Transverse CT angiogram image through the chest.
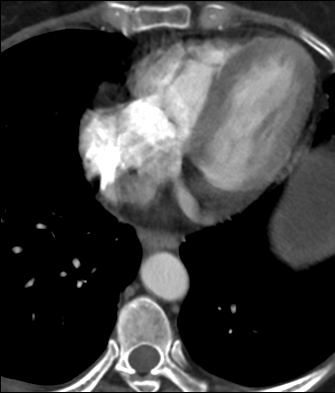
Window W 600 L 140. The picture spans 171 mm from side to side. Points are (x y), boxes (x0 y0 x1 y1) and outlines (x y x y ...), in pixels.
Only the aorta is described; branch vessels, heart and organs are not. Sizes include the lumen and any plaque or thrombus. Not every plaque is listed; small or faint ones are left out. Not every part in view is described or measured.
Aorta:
Descending thoracic aorta (141 253 186 299): no aneurysm, dissection or stenosis, about 21 mm wide, cut at a slant.
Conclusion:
No aneurysm, dissection or stenosis here.